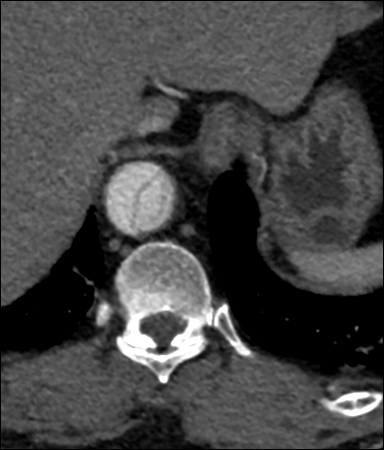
Transverse CT angiogram image through the aorta.
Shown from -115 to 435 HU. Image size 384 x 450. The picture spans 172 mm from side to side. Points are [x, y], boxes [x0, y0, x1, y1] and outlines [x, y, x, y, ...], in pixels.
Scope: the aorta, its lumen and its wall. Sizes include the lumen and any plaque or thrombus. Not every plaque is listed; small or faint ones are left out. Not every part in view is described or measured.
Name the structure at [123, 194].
False lumen of the aorta.
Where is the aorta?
[108, 164, 179, 233].
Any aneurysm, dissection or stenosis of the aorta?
Dissected, with a true and a false lumen.
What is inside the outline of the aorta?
True lumen: outline [153, 173, 164, 179, 161, 188, 165, 189, 166, 194, 159, 196, 160, 208, 156, 216, 149, 219, 153, 222, 157, 221, 162, 213, 166, 216, 157, 225, 142, 229, 135, 227, 134, 218, 137, 215, 134, 207, 140, 202, 140, 193, 150, 185, 147, 177], about 260 HU. False lumen: [123, 194], on the right side, near 270 HU. Non-calcified wall material: outline [164, 174, 167, 174, 177, 187, 179, 207, 174, 218, 164, 228, 150, 233, 150, 230, 168, 215, 170, 207, 173, 188, 164, 178], on the left side, about 70 HU.
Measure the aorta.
Diameter about 32 mm.